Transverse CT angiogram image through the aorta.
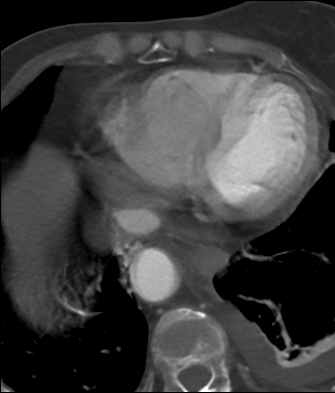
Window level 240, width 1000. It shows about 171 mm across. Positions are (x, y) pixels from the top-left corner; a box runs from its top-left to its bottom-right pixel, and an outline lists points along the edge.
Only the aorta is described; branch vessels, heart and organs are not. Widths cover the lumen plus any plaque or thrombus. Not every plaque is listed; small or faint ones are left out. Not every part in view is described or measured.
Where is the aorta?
Outline (145, 249) (156, 249) (172, 254) (181, 266) (181, 277) (171, 292) (158, 300) (143, 298) (134, 289) (131, 281) (132, 266) (138, 255).
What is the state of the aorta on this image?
Not aneurysmal, dissected or narrowed.
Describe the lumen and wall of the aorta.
Lumen: about 430 HU. Non-calcified wall material: (177, 268), on the left side, near 100 HU.
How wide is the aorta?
Diameter about 26 mm.